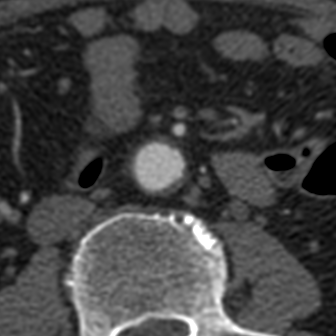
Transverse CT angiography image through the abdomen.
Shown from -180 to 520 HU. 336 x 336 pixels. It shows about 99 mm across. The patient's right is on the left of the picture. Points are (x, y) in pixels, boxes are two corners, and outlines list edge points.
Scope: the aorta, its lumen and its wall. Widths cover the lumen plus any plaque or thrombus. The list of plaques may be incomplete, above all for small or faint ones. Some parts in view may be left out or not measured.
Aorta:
Abdominal aorta outline (152, 143) (173, 147) (183, 159) (183, 177) (169, 191) (150, 191) (136, 177) (136, 157): single lumen, without aneurysm or stenosis, measuring 15 by 14 mm.
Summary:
No aneurysm, dissection or stenosis here.